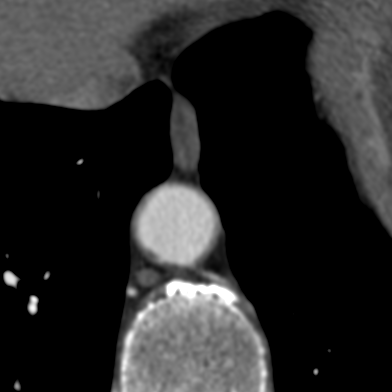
CT angiography of the chest, axial slice.
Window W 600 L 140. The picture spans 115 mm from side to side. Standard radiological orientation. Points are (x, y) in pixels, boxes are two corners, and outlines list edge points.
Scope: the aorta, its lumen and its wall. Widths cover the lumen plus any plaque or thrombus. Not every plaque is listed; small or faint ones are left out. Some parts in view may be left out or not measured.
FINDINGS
Descending thoracic aorta outline (167, 184) (199, 189) (218, 208) (218, 244) (205, 259) (191, 266) (155, 263) (141, 252) (134, 238) (136, 208) (149, 193): no aneurysm, dissection or stenosis, measuring 26 by 24 mm.
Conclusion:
No aneurysm, dissection or stenosis here.